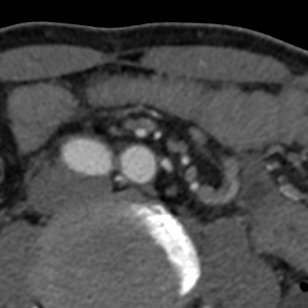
Transverse CT angiography image through the lower abdomen.
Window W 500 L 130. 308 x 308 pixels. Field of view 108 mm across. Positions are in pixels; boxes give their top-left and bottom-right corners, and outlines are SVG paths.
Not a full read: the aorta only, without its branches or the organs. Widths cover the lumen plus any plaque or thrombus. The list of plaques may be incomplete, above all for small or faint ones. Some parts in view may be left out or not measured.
Aorta:
Left iliac artery (x=137, y=167): no dissection or stenosis seen.
Conclusion:
No dissection or stenosis here.